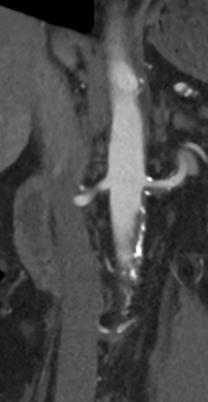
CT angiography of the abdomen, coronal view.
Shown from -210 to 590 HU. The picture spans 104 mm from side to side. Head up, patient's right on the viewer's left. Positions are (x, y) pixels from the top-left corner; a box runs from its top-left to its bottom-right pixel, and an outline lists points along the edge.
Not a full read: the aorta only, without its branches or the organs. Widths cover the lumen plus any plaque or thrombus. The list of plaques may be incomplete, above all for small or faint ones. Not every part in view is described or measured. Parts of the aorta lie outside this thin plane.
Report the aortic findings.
Aorta from the diaphragm to the abdominal part: outline (113, 47) (137, 80) (135, 104) (141, 125) (149, 128) (141, 132) (143, 171) (152, 179) (146, 183) (158, 187) (140, 196) (146, 230) (139, 259) (117, 251) (129, 246) (116, 244) (111, 193) (102, 181) (109, 172) (107, 130) (113, 125)
- finding: not aneurysmal, dissected or narrowed
- size: greatest width here about 19 mm
- non-calcified plaque or thrombus: (131, 240); (145, 128)
- wall calcification: (138, 250); (149, 179)